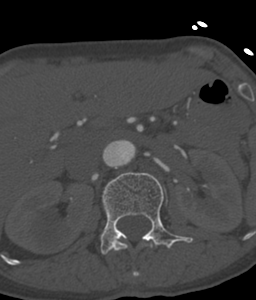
CT angiography of the abdomen, axial slice.
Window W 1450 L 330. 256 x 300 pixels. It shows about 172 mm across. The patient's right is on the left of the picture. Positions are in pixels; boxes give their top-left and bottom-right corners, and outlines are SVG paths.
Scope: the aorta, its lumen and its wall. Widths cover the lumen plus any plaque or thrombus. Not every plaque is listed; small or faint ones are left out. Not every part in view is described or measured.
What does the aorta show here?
[{"segment": "abdominal aorta", "location": "outline M120 139L130 141L134 145V156L126 164L118 167L109 166L103 160V151L109 143Z", "finding": "single lumen, without aneurysm or stenosis", "size": "short axis about 18 mm (oblique cut)"}]